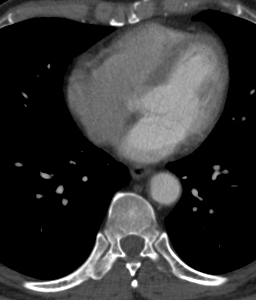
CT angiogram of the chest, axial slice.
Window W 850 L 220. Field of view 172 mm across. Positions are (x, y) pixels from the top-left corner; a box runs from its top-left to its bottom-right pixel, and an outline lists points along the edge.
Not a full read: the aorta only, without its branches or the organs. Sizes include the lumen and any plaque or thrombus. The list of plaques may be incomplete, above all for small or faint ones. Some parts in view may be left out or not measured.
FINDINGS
Descending thoracic aorta (151, 174)-(178, 203): normal, diameter about 20 mm. Patent lumen: about 310 HU.
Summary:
Normal aorta here.